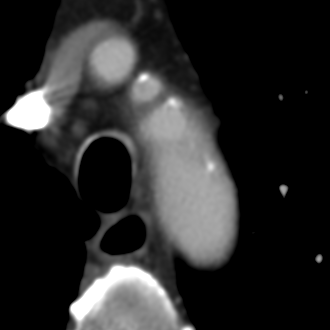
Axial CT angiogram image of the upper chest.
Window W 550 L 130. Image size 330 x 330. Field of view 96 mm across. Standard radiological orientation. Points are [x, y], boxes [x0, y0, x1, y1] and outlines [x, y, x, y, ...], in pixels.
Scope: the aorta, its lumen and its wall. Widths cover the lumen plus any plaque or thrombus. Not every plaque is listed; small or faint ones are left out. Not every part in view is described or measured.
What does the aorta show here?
Aortic arch: outline [140, 75, 149, 75, 159, 83, 160, 96, 172, 96, 186, 107, 186, 117, 209, 144, 212, 157, 230, 183, 232, 233, 214, 258, 193, 258, 162, 218, 158, 161, 153, 142, 144, 134, 144, 121, 155, 108, 155, 100, 135, 95, 135, 80]
- finding: no aneurysm, dissection or stenosis
- size: cut lengthwise, about 21 mm wide
- lumen: near 200 HU
- calcified plaque: [143, 77]; [172, 102]